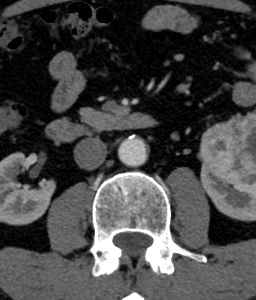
CT angiogram of the abdomen, axial slice.
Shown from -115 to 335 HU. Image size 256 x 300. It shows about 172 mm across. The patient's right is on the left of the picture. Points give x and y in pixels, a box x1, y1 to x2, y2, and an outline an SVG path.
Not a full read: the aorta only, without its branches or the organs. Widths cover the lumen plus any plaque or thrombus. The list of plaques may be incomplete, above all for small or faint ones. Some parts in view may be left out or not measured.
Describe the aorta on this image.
Abdominal aorta x1=119 y1=137 x2=144 y2=164: single lumen, without aneurysm or stenosis, about 18 mm across. Wall calcification: (x=131, y=137), on the anterior side.